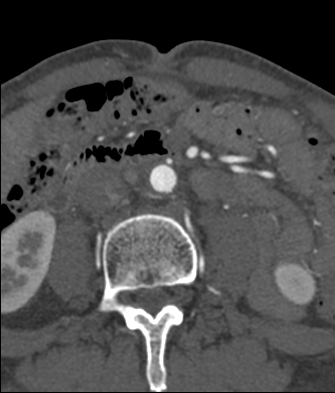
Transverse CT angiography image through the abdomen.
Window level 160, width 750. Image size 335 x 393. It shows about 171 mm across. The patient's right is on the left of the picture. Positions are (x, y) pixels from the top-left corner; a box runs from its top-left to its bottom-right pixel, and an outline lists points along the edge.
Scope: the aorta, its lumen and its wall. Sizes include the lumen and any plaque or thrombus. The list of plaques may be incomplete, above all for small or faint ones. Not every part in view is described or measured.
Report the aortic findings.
[{"segment": "abdominal aorta", "location": "outline (159, 165) (168, 166) (173, 170) (175, 183) (171, 194) (157, 190) (151, 183) (152, 170)", "finding": "single lumen, without aneurysm or stenosis", "size": "measuring 16 by 13 mm", "contrast-filled lumen": "about 410 HU"}]